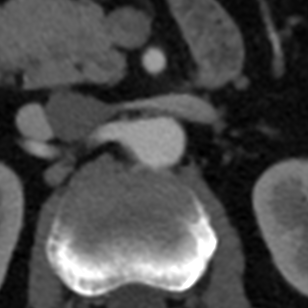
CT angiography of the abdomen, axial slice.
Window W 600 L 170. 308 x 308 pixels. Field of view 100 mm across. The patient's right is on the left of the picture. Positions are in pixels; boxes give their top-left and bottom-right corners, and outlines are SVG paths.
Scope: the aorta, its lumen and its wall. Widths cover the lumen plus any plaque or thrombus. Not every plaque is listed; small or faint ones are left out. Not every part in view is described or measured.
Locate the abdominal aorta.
x1=126 y1=119 x2=181 y2=164.
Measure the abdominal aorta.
About 15 mm wide, cut at a slant.
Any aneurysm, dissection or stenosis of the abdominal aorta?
Not aneurysmal, dissected or narrowed.
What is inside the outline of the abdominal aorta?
Contrast-filled lumen: about 240 HU.